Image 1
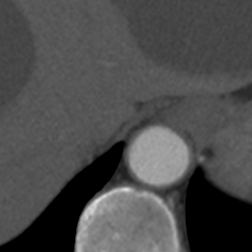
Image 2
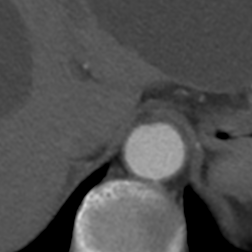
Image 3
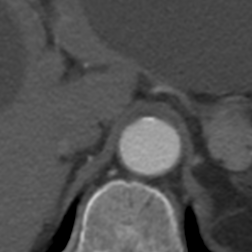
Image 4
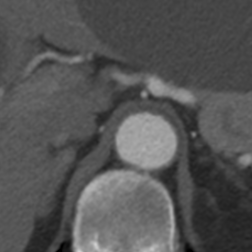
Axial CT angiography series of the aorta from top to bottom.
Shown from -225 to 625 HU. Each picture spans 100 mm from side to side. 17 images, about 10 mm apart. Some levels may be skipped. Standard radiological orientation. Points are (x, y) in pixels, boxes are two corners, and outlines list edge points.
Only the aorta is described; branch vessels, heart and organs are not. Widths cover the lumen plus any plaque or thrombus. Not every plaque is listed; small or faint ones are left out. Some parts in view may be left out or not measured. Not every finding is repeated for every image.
Image 3. Aorta (120, 118)-(178, 174): not aneurysmal, dissected or narrowed, measuring 24 by 22 mm.
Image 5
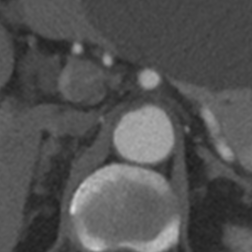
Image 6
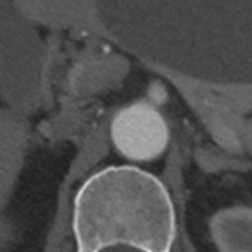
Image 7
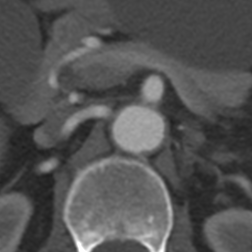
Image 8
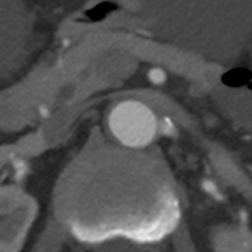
Image 5. Aorta (115, 111)-(173, 160): single lumen, without aneurysm or stenosis, 24 x 20 mm.
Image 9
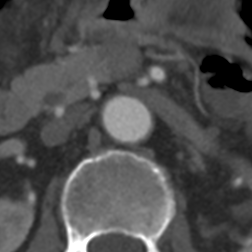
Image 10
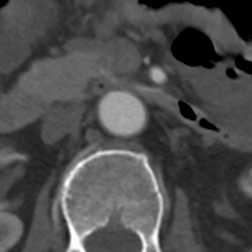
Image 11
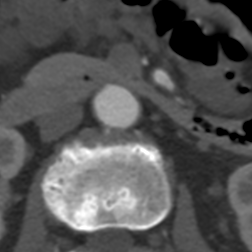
Image 10. Abdominal aorta (100, 92)-(144, 133): not aneurysmal, dissected or narrowed, about 17 mm across.
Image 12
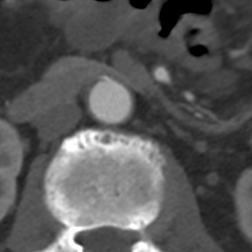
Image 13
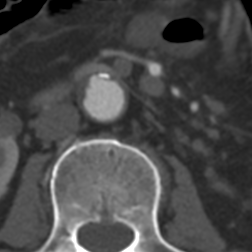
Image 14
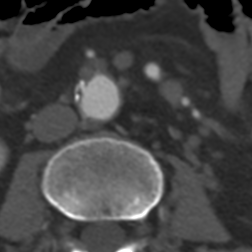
Image 12. Abdominal aorta (85, 79)-(129, 122): not aneurysmal, dissected or narrowed, 19 x 16 mm.
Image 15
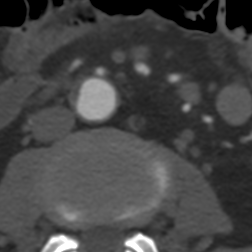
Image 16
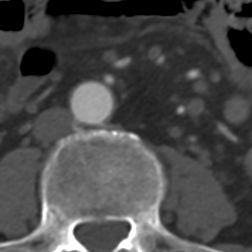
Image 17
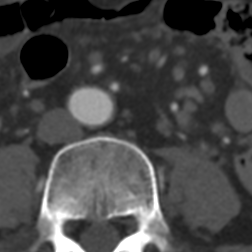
Image 17. Abdominal aorta (69, 89)-(111, 123): single lumen, without aneurysm or stenosis, 17 x 14 mm.
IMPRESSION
No aneurysm, dissection or stenosis on these images. Atherosclerosis, with non-calcified plaque or thrombus.